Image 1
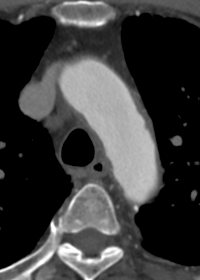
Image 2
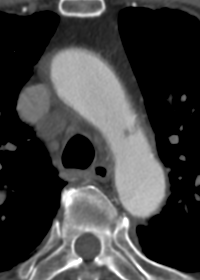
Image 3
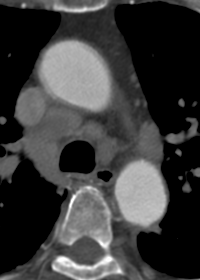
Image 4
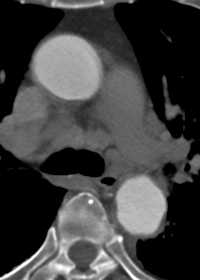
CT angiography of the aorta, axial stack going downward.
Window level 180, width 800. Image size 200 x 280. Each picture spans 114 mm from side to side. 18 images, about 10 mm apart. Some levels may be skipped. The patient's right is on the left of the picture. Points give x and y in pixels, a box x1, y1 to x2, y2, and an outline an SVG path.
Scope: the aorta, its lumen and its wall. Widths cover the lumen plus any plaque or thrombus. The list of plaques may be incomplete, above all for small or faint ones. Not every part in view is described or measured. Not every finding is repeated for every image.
Image 4. Ascending aorta outline M57 37H76L87 44L94 53L98 67L97 82L95 87L85 96L64 97L58 95L39 79L35 69L36 52L47 41Z: slightly wide (borderline), with no dissection or stenosis, 39 x 34 mm. Descending aorta outline M137 177L148 178L163 197L164 210L157 226L149 233L131 231L118 217L117 194L127 181Z: single lumen, without aneurysm or stenosis, about 30 mm across.
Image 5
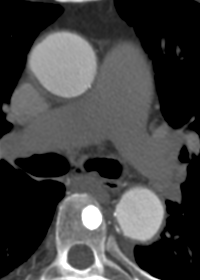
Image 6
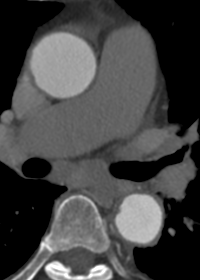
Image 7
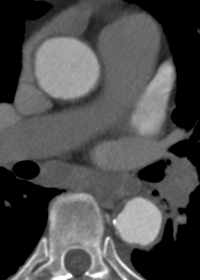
Image 7. Proximal ascending aorta outline M61 36L75 37L87 44L96 62L95 76L89 87L81 93L70 97H60L49 93L39 83L35 71V62L39 50L45 43Z: slightly wide (borderline), with no dissection or stenosis, diameter about 35 mm. Descending aorta outline M137 197L156 199L164 210L163 233L155 243L150 245L131 243L112 225V221L124 210L126 205Z: not aneurysmal, dissected or narrowed, about 29 mm across. Patent lumen: (x=139, y=222). Non-calcified wall material: (x=161, y=210), along the left wall. Calcified plaque: (x=114, y=221), along the right wall.
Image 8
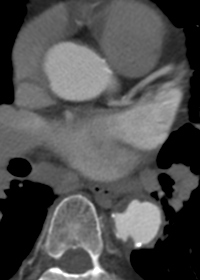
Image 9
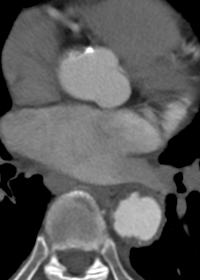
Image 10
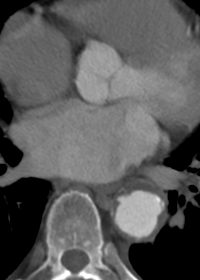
Image 10. Descending aorta outline M137 189L154 190L162 197L164 202V216L161 228L154 236L149 238H129L115 219L119 199L126 192Z: not aneurysmal, dissected or narrowed, about 29 mm across. Patent lumen: (x=137, y=214). Non-calcified wall material: (x=159, y=224), on the left posterior side.
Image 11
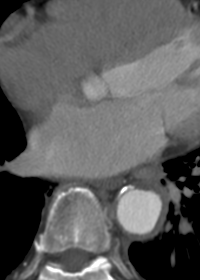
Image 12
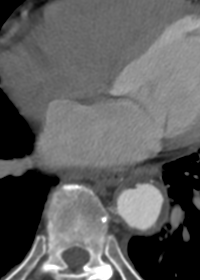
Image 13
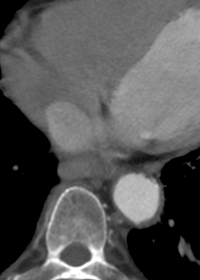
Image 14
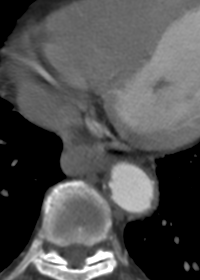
Image 14. Descending aorta outline M118 164L142 165L153 174L155 178V202L146 213L128 215L117 207L111 181L112 172Z: not aneurysmal, dissected or narrowed, about 26 mm wide, cut at a slant. Patent lumen: (x=132, y=190). Non-calcified wall material: (x=148, y=173), along the left anterior wall.
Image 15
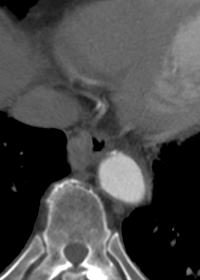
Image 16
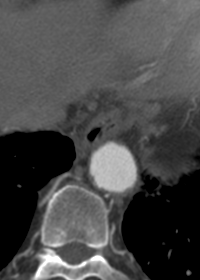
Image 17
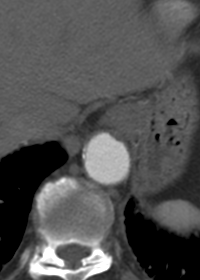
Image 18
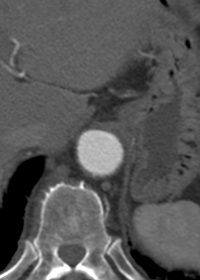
Image 15. Descending aorta outline M113 151H122L130 157H135L147 168L150 178V193L142 203L138 205L120 204L102 186L99 170L106 155Z: no aneurysm, dissection or stenosis, short axis about 26 mm (oblique cut). Patent lumen: (x=121, y=177). Non-calcified wall material: (x=146, y=177), along the left wall.
Summary:
Borderline calibre of the ascending aorta, seen from images 4 to 7. No dissection or stenosis on these images. Calcified plaque and non-calcified plaque or thrombus.